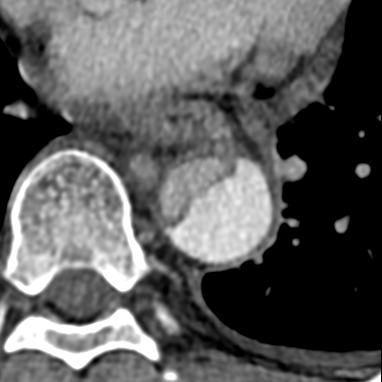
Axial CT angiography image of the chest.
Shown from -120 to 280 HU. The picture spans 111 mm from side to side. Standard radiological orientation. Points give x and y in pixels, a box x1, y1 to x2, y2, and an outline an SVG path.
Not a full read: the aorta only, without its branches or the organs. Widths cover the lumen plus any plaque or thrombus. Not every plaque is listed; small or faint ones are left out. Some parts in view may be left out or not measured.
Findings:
Descending aorta x1=163 y1=159 x2=271 y2=264: dissection, about 32 mm across. True lumen: outline M207 159H217L223 165L222 171L216 172L195 198L185 183V201L179 210L164 211L163 187L168 178L177 171L181 179L184 173L180 168L185 163L192 166Z, on the right anterior side. False lumen: outline M237 159H247L264 176L271 199V221L259 240L234 261L214 263L192 257L173 243L168 228L184 220L189 205L207 185L231 177L237 169Z, near 210 HU.
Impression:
Dissection of the descending aorta.